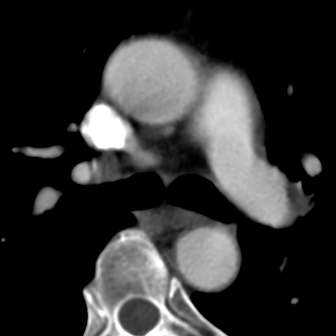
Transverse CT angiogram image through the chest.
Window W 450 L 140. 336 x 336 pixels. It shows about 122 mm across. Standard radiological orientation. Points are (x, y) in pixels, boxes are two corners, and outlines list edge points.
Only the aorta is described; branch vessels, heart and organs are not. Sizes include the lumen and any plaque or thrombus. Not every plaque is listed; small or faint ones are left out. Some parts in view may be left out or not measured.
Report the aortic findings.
Ascending aorta outline (137, 41) (165, 41) (173, 45) (195, 71) (198, 80) (195, 98) (169, 121) (152, 121) (144, 104) (121, 103) (106, 86) (106, 71) (111, 58) (122, 47): not aneurysmal, dissected or narrowed, about 27 mm wide, cut at a slant.
Descending aorta outline (198, 229) (222, 229) (233, 243) (235, 270) (224, 283) (213, 288) (195, 285) (179, 269) (177, 262) (177, 244): not aneurysmal, dissected or narrowed, measuring 22 by 22 mm.